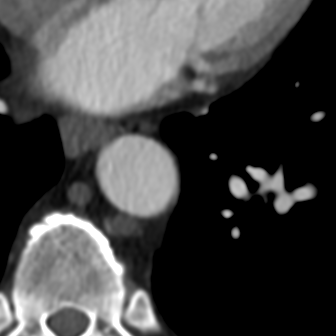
Axial CT angiography image of the chest.
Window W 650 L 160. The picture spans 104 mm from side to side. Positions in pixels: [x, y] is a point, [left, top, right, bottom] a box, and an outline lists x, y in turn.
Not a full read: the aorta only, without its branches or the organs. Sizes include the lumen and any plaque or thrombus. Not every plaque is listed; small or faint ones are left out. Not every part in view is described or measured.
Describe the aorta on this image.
Descending aorta: [101, 137, 173, 214]
- finding: unremarkable
- size: about 24 mm across